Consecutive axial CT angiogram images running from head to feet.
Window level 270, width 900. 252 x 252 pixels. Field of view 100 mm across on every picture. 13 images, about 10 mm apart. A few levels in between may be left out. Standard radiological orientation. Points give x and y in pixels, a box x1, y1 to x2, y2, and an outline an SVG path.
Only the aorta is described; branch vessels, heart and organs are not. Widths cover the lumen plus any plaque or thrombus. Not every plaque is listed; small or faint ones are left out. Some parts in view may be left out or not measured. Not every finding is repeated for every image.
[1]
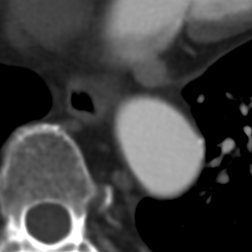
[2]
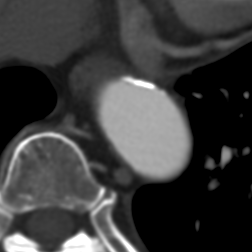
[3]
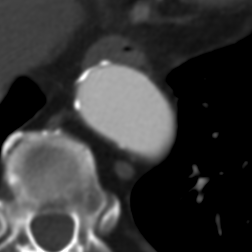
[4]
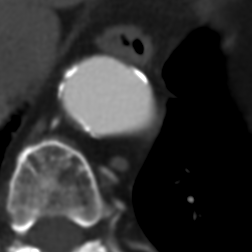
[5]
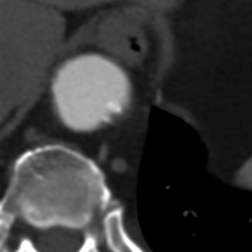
Image 1. Descending thoracic aorta x1=116 y1=97 x2=204 y2=196: single lumen, without aneurysm or stenosis, about 30 mm wide, cut at a slant.
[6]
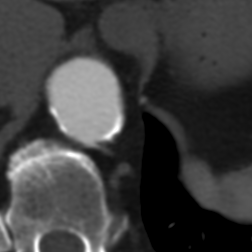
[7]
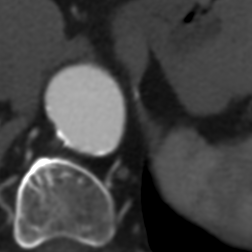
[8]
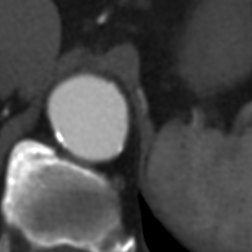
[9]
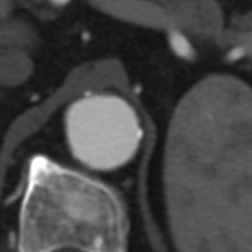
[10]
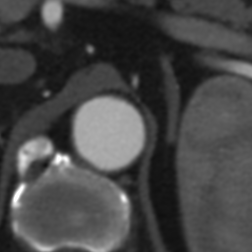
Image 9. Aorta x1=65 y1=96 x2=142 y2=169: mildly dilated, measuring 31 by 29 mm.
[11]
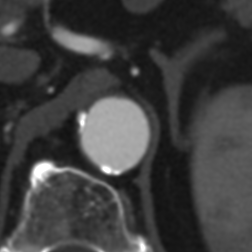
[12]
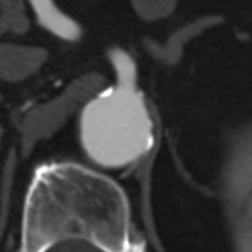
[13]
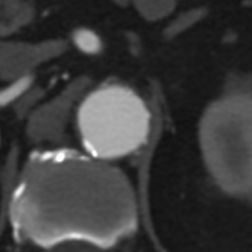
Image 12. Aorta x1=80 y1=82 x2=155 y2=166: mild dilatation, diameter about 31 mm. Wall calcification: (x=106, y=94), along the anterior wall; (x=151, y=141), along the left posterior wall.
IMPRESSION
Mild dilatation of the descending thoracic aorta, seen from images 4 to 13. No dissection or stenosis on these images. Atherosclerosis, with calcified plaque.